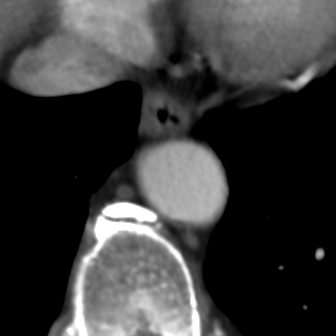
Transverse CT angiography image through the chest.
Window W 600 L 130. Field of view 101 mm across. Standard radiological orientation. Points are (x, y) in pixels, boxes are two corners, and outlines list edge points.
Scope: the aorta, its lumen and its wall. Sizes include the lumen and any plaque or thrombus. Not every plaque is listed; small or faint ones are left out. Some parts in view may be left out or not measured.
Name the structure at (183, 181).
Contrast-filled lumen of the descending aorta.
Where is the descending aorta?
(142, 143)-(223, 227).
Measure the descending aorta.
Short axis about 23 mm (oblique cut).
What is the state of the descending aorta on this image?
No aneurysm, dissection or stenosis.
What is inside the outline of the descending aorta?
Contrast-filled lumen: near 230 HU.